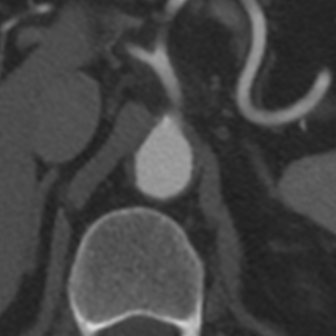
Transverse CT angiogram image through the aorta.
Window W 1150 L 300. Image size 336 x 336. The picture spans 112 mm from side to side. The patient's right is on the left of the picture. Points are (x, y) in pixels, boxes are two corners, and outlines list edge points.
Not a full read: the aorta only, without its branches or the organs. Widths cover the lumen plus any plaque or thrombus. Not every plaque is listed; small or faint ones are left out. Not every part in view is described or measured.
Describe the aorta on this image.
[{"segment": "aorta", "location": "(137, 123)-(188, 195)", "finding": "not aneurysmal, dissected or narrowed", "size": "short axis about 17 mm (oblique cut)"}]